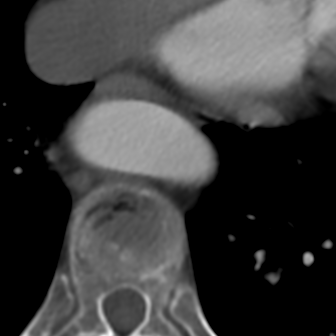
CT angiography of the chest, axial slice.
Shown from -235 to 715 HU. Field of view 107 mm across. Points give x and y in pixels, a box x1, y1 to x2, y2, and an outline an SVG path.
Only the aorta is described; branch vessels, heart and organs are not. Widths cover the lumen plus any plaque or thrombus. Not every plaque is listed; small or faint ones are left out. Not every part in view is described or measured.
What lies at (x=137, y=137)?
Patent lumen of the descending thoracic aorta.
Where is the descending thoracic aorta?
x1=76 y1=102 x2=209 y2=179.
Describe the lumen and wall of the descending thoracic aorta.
Patent lumen: about 350 HU.
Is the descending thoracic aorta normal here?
Single lumen, without aneurysm or stenosis.
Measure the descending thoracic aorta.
Cut lengthwise, about 22 mm wide.